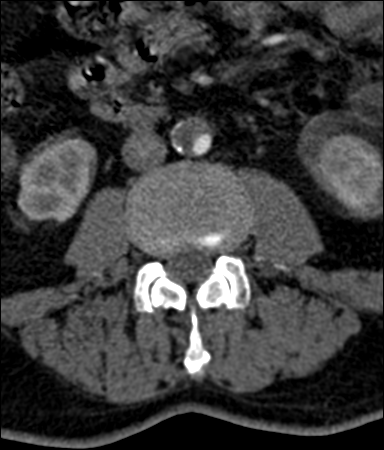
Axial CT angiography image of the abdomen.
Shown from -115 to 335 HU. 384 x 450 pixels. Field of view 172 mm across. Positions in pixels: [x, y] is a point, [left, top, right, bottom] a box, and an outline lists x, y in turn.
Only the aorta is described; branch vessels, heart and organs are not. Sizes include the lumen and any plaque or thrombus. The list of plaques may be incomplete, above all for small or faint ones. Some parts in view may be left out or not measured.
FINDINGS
Abdominal aorta outline [189, 119, 201, 120, 210, 130, 209, 146, 202, 153, 187, 153, 170, 137, 170, 129, 174, 125, 180, 125]: stenosis, measuring 18 by 15 mm. Patent lumen: outline [201, 135, 209, 135, 209, 146, 202, 153, 195, 153, 195, 140], along the left posterior wall, taking 25% of the vessel's area. Non-calcified wall material: outline [189, 119, 195, 119, 195, 129, 204, 124, 210, 130, 210, 134, 201, 134, 194, 140, 191, 153, 187, 153, 174, 140, 179, 125].
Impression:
Stenosis of the abdominal aorta.